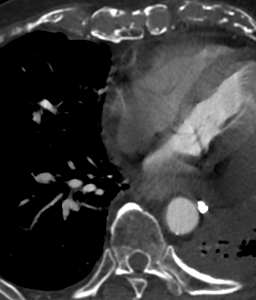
Transverse CT angiogram image through the chest.
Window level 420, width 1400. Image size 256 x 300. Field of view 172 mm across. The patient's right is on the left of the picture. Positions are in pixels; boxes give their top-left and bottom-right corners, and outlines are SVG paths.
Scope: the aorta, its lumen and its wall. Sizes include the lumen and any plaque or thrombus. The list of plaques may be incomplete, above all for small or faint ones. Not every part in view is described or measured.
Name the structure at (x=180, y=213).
Contrast-filled lumen of the descending thoracic aorta.
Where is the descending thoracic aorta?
x1=166 y1=198 x2=197 y2=234.
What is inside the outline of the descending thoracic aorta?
Contrast-filled lumen: near 670 HU. Wall calcification: (x=177, y=233), along the posterior wall.
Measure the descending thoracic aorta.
Measuring 25 by 21 mm.
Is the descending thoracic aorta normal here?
No aneurysm, dissection or stenosis.